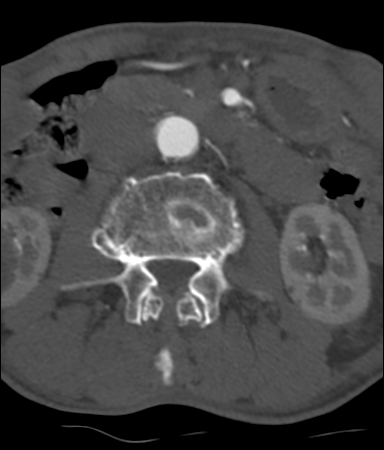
Transverse CT angiography image through the abdomen.
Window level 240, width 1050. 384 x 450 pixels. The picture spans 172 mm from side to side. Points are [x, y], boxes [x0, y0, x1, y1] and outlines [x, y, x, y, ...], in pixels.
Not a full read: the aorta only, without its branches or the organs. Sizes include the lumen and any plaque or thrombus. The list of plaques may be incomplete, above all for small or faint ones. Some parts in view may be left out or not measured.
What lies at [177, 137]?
Contrast-filled lumen of the abdominal aorta.
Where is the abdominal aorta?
[156, 116, 197, 156].
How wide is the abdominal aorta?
About 19 mm across.
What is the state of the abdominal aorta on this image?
Not aneurysmal, dissected or narrowed.
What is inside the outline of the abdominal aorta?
Contrast-filled lumen: about 560 HU.